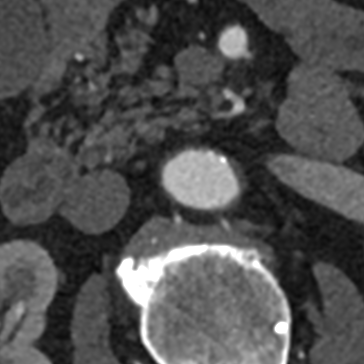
CT angiography of the abdomen, axial slice.
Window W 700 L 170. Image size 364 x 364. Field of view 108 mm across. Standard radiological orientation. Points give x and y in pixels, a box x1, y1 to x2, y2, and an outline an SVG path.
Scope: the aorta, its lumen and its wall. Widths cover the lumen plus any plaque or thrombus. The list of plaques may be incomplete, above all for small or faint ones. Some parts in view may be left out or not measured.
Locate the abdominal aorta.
x1=165 y1=149 x2=236 y2=206.
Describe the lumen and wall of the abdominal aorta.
Patent lumen: near 310 HU.
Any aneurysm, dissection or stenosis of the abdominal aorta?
No aneurysm, dissection or stenosis.
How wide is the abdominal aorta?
Short axis about 17 mm (oblique cut).